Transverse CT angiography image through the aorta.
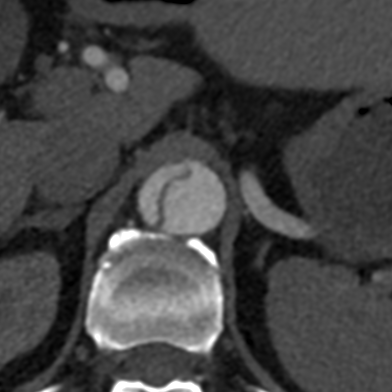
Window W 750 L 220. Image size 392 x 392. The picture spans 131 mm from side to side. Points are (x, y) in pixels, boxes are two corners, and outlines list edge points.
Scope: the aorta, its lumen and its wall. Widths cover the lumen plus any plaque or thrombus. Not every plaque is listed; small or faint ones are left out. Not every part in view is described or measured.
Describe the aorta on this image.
Aorta (140, 161)-(225, 235): dissection, with two lumens, 29 x 25 mm. True lumen: outline (170, 164) (182, 165) (185, 170) (171, 176) (161, 188) (157, 198) (157, 220) (150, 224) (140, 210) (140, 190) (157, 169), along the right wall. False lumen: outline (186, 161) (198, 161) (217, 176) (225, 194) (225, 208) (219, 220) (202, 233) (168, 234) (162, 228) (166, 220) (162, 202) (173, 179) (190, 176) (192, 172) (185, 166), along the left wall, about 270 HU.